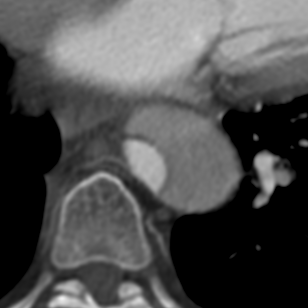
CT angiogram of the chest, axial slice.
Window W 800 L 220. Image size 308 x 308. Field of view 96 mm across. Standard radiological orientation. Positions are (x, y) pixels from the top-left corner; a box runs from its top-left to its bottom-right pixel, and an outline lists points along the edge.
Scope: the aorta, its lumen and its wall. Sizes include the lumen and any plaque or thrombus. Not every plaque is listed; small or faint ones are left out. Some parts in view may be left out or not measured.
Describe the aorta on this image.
Descending thoracic aorta outline (149, 105) (177, 107) (207, 118) (225, 140) (238, 179) (219, 203) (205, 210) (177, 208) (155, 195) (129, 171) (122, 153) (127, 123) (138, 107): dissection, about 28 mm wide, cut at a slant. True lumen: (148, 161), along the right wall. False lumen: (203, 168), near 170 HU.